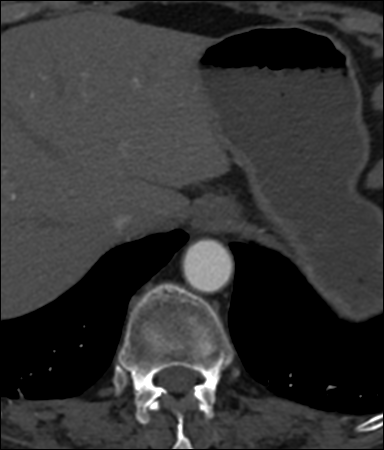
CT angiography of the aorta, axial slice.
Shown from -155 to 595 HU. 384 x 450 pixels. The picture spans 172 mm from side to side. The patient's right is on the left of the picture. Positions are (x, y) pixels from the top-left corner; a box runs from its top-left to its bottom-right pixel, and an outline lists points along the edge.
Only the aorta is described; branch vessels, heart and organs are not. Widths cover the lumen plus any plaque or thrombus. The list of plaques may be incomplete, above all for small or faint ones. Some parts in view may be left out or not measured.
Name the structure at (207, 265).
Patent lumen of the aorta.
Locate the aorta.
Outline (199, 242) (215, 243) (228, 258) (227, 278) (212, 290) (197, 287) (186, 273) (186, 257).
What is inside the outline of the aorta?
Patent lumen: about 330 HU.
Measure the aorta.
22 x 19 mm.
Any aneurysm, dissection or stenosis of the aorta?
Not aneurysmal, dissected or narrowed.